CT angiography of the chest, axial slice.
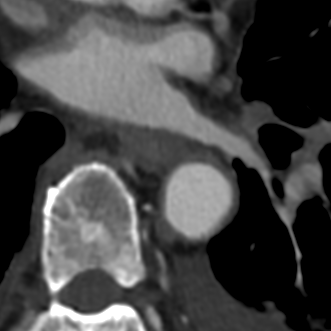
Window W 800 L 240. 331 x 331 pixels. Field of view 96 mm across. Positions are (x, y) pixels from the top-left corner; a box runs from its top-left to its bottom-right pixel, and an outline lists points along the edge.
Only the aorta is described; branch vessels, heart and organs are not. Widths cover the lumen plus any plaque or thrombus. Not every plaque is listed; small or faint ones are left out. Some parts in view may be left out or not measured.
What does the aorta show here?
[{"segment": "descending thoracic aorta", "location": "(161, 161)-(232, 238)", "finding": "not aneurysmal, dissected or narrowed", "size": "diameter about 22 mm"}]